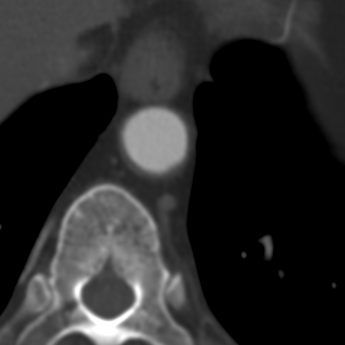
Axial CT angiography image of the chest.
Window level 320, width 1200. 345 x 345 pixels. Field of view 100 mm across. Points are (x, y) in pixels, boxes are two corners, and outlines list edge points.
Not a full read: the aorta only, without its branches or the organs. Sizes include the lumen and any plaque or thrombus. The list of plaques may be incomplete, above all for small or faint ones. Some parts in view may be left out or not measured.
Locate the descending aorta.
Outline (151, 105) (172, 110) (186, 126) (186, 155) (165, 173) (142, 171) (128, 157) (121, 141) (123, 124) (137, 110).
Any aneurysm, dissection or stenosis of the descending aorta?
Not aneurysmal, dissected or narrowed.
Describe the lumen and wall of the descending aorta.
Lumen: about 470 HU.
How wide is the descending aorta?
Diameter about 20 mm.